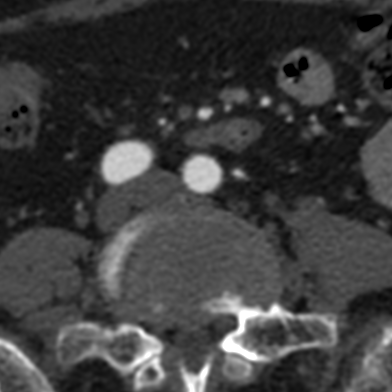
Axial CT angiography image of the lower abdomen.
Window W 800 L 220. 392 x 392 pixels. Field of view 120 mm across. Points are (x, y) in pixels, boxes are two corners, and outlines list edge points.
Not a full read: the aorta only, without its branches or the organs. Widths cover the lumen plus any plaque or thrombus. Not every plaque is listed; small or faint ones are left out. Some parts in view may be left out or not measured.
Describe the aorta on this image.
Right iliac artery: (135, 153)
- finding: no dissection or stenosis seen
Left iliac artery: (202, 174)
- finding: no dissection or stenosis seen